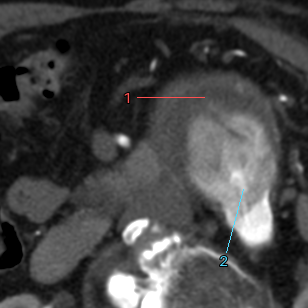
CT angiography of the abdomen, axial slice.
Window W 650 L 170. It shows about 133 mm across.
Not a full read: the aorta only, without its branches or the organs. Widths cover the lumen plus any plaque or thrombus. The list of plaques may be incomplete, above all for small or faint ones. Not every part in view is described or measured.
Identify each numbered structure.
1. Non-calcified wall material in the abdominal aorta.
2. Lumen of the abdominal aorta.
Aneurysm of the abdominal aorta. Non-calcified plaque or thrombus.